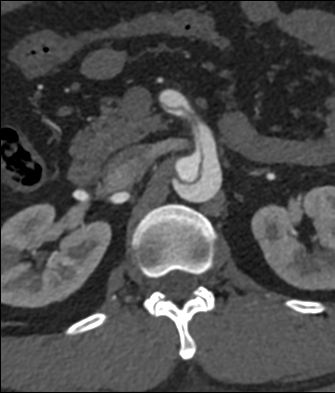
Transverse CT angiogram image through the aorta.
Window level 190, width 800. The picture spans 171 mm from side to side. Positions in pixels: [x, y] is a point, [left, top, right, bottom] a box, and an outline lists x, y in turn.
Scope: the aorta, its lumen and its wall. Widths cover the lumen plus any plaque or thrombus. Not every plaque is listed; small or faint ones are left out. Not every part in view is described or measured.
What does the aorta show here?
Aorta: [174, 156, 220, 201]
- finding: dissected, with a true and a false lumen
- size: measuring 25 by 24 mm
- true lumen: [187, 169], on the right anterior side, near 390 HU
- false lumen: [207, 185], along the left posterior wall, about 340 HU